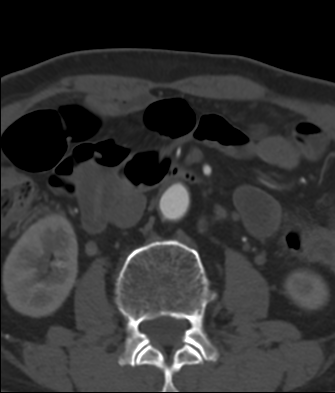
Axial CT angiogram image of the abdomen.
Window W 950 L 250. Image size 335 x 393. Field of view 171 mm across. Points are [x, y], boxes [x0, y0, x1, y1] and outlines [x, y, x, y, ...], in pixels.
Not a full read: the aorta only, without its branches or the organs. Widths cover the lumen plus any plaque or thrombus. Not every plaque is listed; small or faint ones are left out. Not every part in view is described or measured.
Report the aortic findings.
Abdominal aorta: [160, 185, 188, 219]
- finding: single lumen, without aneurysm or stenosis
- size: about 14 mm wide, cut at a slant